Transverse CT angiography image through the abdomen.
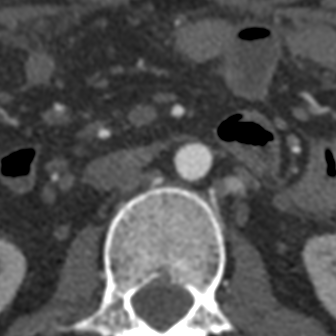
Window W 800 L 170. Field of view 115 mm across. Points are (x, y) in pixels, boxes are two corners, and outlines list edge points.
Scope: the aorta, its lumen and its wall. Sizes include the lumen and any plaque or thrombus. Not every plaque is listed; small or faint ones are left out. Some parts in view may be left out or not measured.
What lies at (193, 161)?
Lumen of the abdominal aorta.
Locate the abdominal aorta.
(178, 146)-(208, 176).
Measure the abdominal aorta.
About 11 mm across.
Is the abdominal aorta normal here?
Normal.
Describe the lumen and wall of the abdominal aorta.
Lumen: near 360 HU.